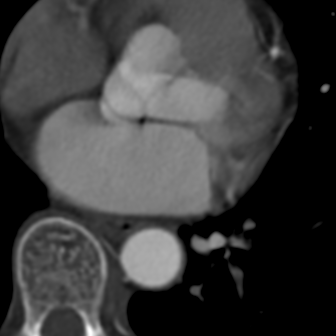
Transverse CT angiogram image through the chest.
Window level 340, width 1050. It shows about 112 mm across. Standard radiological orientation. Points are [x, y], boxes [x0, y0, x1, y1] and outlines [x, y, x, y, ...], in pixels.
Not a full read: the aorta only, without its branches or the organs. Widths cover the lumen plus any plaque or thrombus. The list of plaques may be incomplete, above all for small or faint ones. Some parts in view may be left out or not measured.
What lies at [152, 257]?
Patent lumen of the descending thoracic aorta.
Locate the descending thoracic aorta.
[120, 227, 182, 287].
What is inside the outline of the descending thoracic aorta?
Patent lumen: about 510 HU.
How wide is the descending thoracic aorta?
Diameter about 20 mm.
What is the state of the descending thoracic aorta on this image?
Unremarkable.